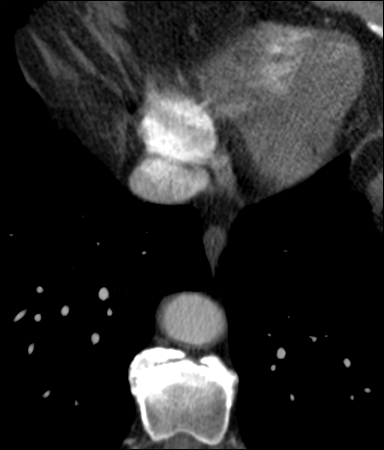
Transverse CT angiography image through the chest.
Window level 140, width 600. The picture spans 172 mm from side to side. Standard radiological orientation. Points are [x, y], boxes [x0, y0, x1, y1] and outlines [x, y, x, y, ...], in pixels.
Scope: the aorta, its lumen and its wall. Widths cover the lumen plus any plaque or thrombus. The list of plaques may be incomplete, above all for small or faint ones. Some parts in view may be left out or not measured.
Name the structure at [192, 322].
Contrast-filled lumen of the descending aorta.
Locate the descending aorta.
[167, 296, 218, 342].
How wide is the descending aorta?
About 21 mm wide, cut at a slant.
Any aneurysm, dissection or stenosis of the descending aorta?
Not aneurysmal, dissected or narrowed.
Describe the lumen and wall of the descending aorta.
Contrast-filled lumen: about 210 HU.